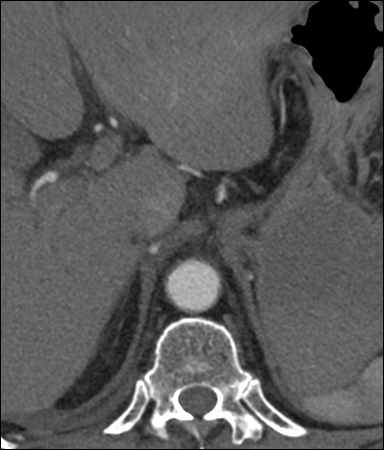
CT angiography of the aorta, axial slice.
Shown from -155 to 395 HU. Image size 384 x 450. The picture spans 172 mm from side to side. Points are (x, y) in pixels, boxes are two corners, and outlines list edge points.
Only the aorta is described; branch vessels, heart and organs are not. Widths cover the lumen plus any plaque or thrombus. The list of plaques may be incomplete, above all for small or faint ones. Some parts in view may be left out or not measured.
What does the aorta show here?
Aorta: outline (188, 261) (198, 261) (209, 266) (218, 278) (216, 295) (204, 308) (183, 308) (171, 297) (168, 290) (168, 278)
- finding: not aneurysmal, dissected or narrowed
- size: 23 x 22 mm
- contrast-filled lumen: near 220 HU